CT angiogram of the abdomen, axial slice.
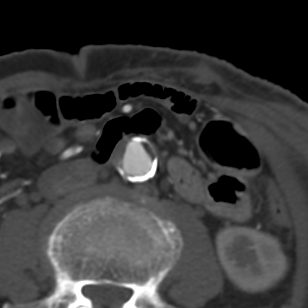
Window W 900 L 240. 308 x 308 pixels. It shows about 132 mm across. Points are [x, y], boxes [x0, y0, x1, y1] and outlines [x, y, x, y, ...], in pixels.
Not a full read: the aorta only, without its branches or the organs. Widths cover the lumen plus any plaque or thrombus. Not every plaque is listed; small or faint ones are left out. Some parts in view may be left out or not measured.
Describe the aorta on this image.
Abdominal aorta outline [136, 140, 145, 140, 157, 158, 155, 171, 142, 182, 130, 182, 117, 167, 120, 152]: single lumen, without aneurysm or stenosis, measuring 18 by 17 mm. Contrast-filled lumen: [137, 160], near 410 HU. Wall calcification: [151, 173], on the left posterior side.